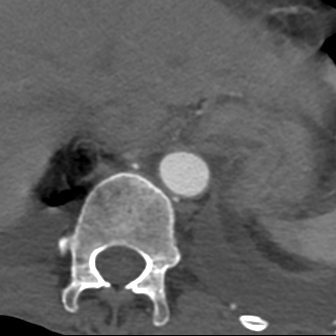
CT angiography of the aorta, axial slice.
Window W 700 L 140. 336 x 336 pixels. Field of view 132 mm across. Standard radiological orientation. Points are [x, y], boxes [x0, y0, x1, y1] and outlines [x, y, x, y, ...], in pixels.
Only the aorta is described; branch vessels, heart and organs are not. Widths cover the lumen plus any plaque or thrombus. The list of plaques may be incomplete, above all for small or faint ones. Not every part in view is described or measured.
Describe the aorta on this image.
Aorta [160, 152, 208, 197]: single lumen, without aneurysm or stenosis, short axis about 16 mm (oblique cut).